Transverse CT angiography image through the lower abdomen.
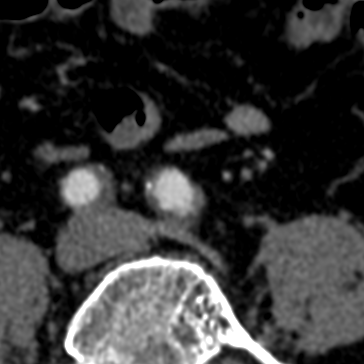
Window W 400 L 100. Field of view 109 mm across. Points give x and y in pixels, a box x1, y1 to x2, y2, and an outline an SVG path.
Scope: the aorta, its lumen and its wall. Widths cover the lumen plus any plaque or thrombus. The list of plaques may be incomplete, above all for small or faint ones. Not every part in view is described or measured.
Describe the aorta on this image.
Left iliac artery: x1=153 y1=169 x2=199 y2=213
- finding: no aneurysm, dissection or stenosis
- size: short axis about 11 mm (oblique cut)